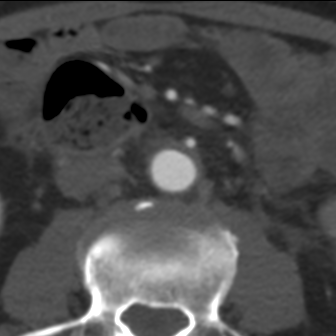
Transverse CT angiogram image through the abdomen.
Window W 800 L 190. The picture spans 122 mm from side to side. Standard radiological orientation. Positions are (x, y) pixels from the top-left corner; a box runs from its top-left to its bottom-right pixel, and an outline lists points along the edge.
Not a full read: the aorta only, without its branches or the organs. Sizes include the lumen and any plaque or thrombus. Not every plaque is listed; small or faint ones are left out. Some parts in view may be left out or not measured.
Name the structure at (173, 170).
Patent lumen of the abdominal aorta.
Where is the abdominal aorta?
(152, 151)-(193, 189).
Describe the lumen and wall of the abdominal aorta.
Patent lumen: near 370 HU.
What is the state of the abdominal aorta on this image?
Not aneurysmal, dissected or narrowed.
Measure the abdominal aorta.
Measuring 16 by 14 mm.